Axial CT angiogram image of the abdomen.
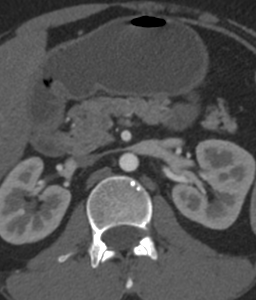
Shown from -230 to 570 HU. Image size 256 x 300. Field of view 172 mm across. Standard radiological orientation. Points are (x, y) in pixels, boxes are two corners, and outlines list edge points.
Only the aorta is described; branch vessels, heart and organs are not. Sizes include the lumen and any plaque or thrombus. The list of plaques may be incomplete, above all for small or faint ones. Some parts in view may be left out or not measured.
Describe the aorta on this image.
Abdominal aorta (120, 154)-(137, 170): unremarkable, 12 x 11 mm. Patent lumen: near 330 HU.